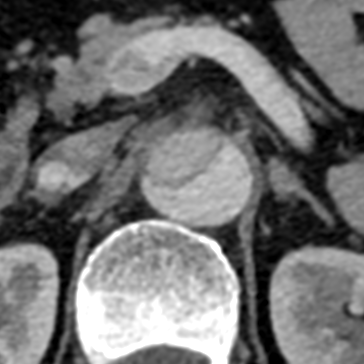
Transverse CT angiogram image through the aorta.
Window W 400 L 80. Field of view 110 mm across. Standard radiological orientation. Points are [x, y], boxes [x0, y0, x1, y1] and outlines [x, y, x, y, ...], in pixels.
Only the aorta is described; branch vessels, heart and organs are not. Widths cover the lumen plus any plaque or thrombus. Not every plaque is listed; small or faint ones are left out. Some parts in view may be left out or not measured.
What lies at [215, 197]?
False lumen of the aorta.
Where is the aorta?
[142, 130, 252, 224].
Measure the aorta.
33 x 29 mm.
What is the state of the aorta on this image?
Dissection.
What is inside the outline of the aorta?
True lumen: outline [200, 130, 208, 132, 207, 141, 214, 136, 225, 137, 210, 152, 211, 156, 217, 153, 220, 156, 214, 168, 208, 172, 197, 169, 178, 184, 172, 184, 170, 178, 152, 182, 153, 174, 147, 167, 151, 150, 161, 147, 172, 134], along the right anterior wall. False lumen: outline [228, 140, 245, 157, 252, 175, 245, 204, 229, 220, 218, 224, 183, 222, 169, 217, 148, 199, 142, 186, 144, 180, 173, 187, 196, 181, 215, 168], on the left posterior side, near 160 HU.